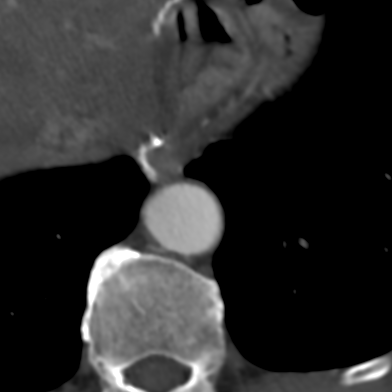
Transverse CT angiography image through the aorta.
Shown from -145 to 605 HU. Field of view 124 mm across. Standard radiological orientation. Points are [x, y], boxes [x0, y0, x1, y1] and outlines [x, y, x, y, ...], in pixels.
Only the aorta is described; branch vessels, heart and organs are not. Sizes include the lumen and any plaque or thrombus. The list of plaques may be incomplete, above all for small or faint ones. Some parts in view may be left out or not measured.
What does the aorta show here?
Aorta outline [172, 184, 195, 184, 203, 188, 219, 208, 219, 236, 200, 253, 165, 249, 146, 226, 146, 203]: single lumen, without aneurysm or stenosis, measuring 24 by 22 mm.